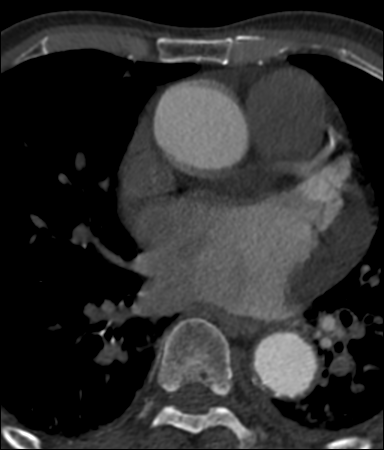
CT angiogram of the chest, axial slice.
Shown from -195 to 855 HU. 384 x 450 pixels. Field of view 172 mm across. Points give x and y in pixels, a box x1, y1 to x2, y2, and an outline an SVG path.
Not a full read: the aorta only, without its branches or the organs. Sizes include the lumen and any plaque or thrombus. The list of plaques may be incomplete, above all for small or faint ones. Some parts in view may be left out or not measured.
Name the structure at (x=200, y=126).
Contrast-filled lumen of the ascending aorta.
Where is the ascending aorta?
Outline M192 81L212 83L234 102L242 114L246 124V146L242 155L230 165L220 168L181 165L158 143L155 136V115L161 97L171 87Z.
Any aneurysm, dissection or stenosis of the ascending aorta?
Borderline in width, below aneurysm size; no dissection or stenosis.
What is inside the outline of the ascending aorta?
Contrast-filled lumen: near 350 HU.
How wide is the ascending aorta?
About 38 mm wide, cut at a slant.
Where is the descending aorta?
Outline M277 332H295L318 354V379L315 385L299 398L268 393L255 371L254 352L258 344Z.
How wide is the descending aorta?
Diameter about 30 mm.
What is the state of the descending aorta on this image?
Single lumen, without aneurysm or stenosis.
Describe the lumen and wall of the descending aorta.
Contrast-filled lumen: about 510 HU.